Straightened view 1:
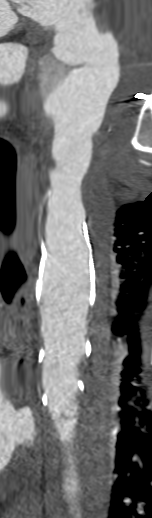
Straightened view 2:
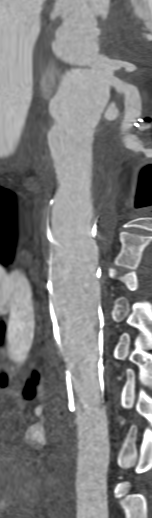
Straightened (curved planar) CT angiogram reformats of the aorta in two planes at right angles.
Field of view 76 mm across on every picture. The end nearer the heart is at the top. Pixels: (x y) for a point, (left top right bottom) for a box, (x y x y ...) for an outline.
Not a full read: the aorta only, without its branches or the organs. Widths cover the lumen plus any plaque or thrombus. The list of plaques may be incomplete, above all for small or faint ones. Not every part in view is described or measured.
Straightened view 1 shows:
Ascending aorta outline (47 0 93 0 92 14 95 18 95 25 101 31 111 32 117 43 120 67 118 81 107 100 104 116 75 134 52 154 54 127 43 109 39 74 43 57 52 52 54 32 21 12 34 8): borderline in width, below aneurysm size; no dissection or stenosis, up to about 37 mm wide on this picture.
Aorta from the arch to the descending thoracic part (34 116 116 517): dissected segment, greatest width here about 35 mm. True lumen: (64 306). Non-calcified plaque or thrombus: (45 179); (91 445). Bright stent struts ring the lumen.
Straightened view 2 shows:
Ascending aorta outline (55 0 109 0 109 10 105 19 97 18 101 29 97 59 104 69 102 114 98 123 72 136 51 157 47 134 55 117 48 112 49 100 41 93 40 80 49 65 62 64 55 61 51 46 58 27 50 19): single lumen, without aneurysm or stenosis, greatest width here about 28 mm.
Aorta from the arch to the descending thoracic part outline (103 123 102 152 110 151 105 156 113 161 107 184 116 214 109 233 112 255 102 266 110 294 105 345 114 362 105 405 108 513 46 517 46 370 35 353 46 338 42 289 48 286 41 271 50 267 35 229 39 175 68 140): dissected segment, greatest width here about 35 mm. True lumen: (75 260). Non-calcified plaque or thrombus: (61 476); (104 201). Bright stent struts ring the lumen.
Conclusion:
Borderline calibre of the ascending aorta. Dissection of the aortic arch and descending aorta.